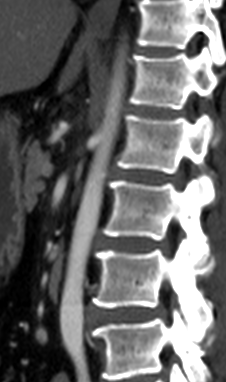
CT angiogram of the abdomen, sagittal view.
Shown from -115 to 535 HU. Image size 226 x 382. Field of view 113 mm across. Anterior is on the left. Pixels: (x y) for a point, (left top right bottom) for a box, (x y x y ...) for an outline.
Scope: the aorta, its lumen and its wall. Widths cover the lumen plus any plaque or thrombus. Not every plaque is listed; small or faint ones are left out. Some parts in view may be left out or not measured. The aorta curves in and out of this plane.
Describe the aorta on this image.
[{"segment": "abdominal aorta", "location": "outline (96 164 101 164 103 174 99 179 99 202 94 226 81 264 81 278 78 287 81 304 81 358 76 358 63 335 62 306 70 275 74 239 82 204)", "finding": "unremarkable", "size": "up to about 10 mm wide on this picture"}]